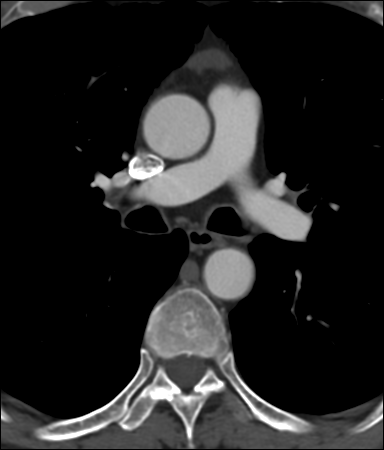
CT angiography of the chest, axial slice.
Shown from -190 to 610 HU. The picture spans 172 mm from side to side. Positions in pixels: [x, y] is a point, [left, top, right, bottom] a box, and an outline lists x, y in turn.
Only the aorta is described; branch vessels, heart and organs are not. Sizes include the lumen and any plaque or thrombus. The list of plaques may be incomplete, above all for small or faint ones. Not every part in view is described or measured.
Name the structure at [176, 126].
Patent lumen of the ascending aorta.
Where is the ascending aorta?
[146, 96, 207, 156].
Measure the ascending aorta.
About 28 mm across.
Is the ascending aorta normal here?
No aneurysm, dissection or stenosis.
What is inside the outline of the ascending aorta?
Patent lumen: about 310 HU.
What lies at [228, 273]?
Patent lumen of the descending thoracic aorta.
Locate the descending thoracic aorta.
[206, 251, 249, 297].
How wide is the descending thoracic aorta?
22 x 20 mm.
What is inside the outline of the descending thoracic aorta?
Patent lumen: about 320 HU.
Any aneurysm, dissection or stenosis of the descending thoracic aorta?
Not aneurysmal, dissected or narrowed.